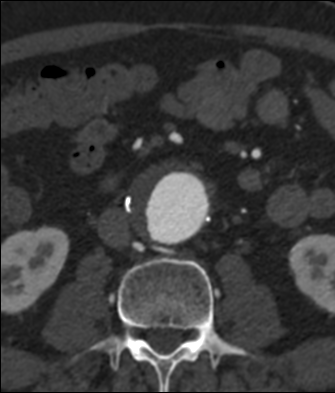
CT angiogram of the abdomen, axial slice.
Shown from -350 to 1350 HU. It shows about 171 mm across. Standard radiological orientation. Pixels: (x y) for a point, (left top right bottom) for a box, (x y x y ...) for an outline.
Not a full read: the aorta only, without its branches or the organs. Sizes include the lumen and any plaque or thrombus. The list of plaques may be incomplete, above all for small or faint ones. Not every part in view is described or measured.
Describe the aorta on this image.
Abdominal aorta: outline (169 161 180 161 193 165 209 181 213 194 210 218 193 235 177 243 162 243 153 240 135 224 130 213 124 207 124 200 135 181 148 169)
- finding: aneurysm
- size: 45 x 41 mm
- contrast-filled lumen: outline (173 172 190 173 197 177 205 188 209 207 205 220 193 235 177 243 162 243 151 238 147 228 145 209 157 182)
- non-calcified plaque or thrombus: outline (169 161 186 162 197 168 209 181 213 201 211 204 208 202 203 182 193 173 170 172 156 182 146 203 144 209 148 232 146 234 131 218 131 187 148 169), along the right anterior wall
- calcified plaque: (127 201), along the right wall; (207 219), on the left side